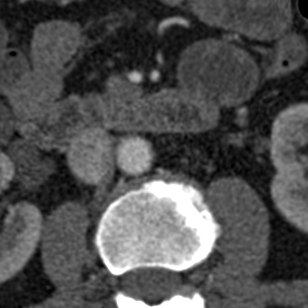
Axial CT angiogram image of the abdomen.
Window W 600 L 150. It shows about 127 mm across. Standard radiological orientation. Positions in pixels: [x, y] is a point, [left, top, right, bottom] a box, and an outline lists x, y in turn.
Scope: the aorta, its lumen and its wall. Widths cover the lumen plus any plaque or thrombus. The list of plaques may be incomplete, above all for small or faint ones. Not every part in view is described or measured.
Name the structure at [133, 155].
Contrast-filled lumen of the abdominal aorta.
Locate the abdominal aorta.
Outline [129, 138, 142, 139, 149, 146, 149, 166, 141, 172, 127, 172, 117, 162, 117, 150].
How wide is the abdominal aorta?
Measuring 15 by 14 mm.
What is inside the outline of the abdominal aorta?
Contrast-filled lumen: about 230 HU.
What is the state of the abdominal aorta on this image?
Not aneurysmal, dissected or narrowed.